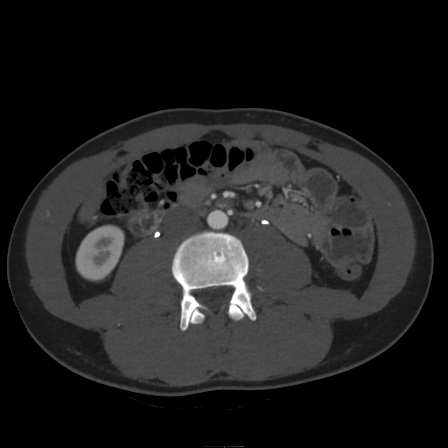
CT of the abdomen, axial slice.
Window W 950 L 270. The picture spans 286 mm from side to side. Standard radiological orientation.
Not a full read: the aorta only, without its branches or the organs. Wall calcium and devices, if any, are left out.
The image passes through the abdominal aorta.
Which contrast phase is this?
Contrast-enhanced, arterial phase. Attenuation in the aorta is near 390 HU.
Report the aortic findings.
Normal aorta.